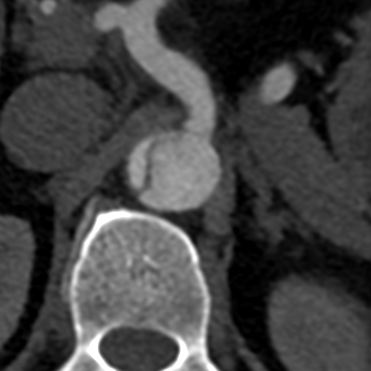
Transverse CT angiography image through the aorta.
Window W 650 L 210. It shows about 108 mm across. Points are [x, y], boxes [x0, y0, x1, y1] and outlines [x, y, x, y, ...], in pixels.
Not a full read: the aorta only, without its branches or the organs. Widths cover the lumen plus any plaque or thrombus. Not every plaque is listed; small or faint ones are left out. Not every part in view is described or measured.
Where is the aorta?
[130, 115, 218, 208].
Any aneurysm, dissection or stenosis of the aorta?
Dissection, with two lumens.
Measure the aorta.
Measuring 28 by 25 mm.
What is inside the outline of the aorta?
True lumen: outline [171, 132, 174, 139, 165, 139, 162, 144, 154, 141, 149, 146, 143, 163, 143, 186, 132, 187, 132, 150, 148, 136], on the right side; outline [192, 115, 207, 115, 212, 129, 206, 132, 189, 123], on the left anterior side. False lumen: outline [190, 124, 209, 133, 209, 145, 218, 156, 214, 191, 193, 208, 144, 199, 152, 178, 153, 152, 165, 149, 165, 140, 181, 138], near 270 HU.